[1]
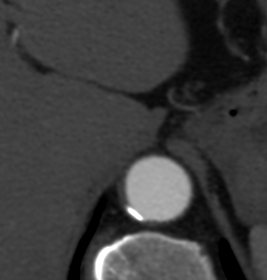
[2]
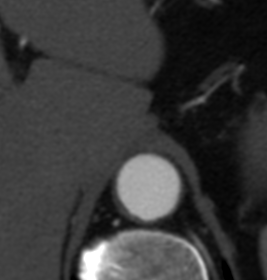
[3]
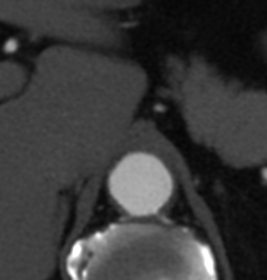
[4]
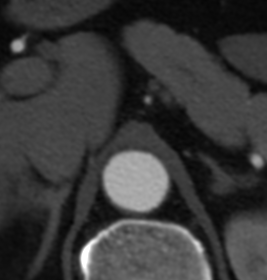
Axial CT angiography series of the aorta from top to bottom.
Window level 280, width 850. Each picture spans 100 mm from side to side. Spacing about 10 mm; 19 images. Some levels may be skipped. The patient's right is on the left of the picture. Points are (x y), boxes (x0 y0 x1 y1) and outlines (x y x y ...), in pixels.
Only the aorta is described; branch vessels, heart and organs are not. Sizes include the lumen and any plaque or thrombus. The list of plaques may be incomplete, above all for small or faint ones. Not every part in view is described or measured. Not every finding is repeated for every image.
Image 3. Aorta outline (130 153 155 156 172 178 170 196 153 214 132 216 110 192 108 178 112 170): no aneurysm, dissection or stenosis, about 23 mm across.
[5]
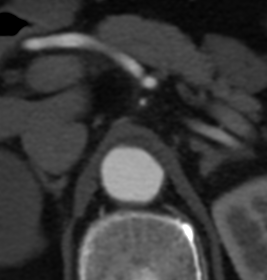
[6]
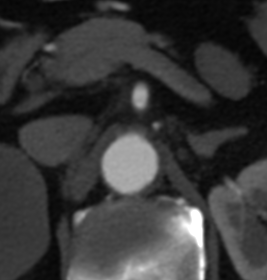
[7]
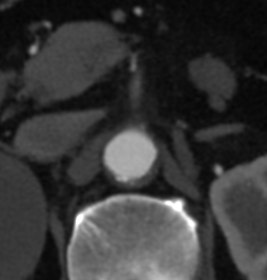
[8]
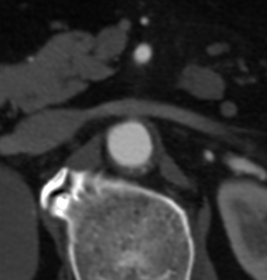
Image 5. Aorta outline (116 147 141 149 163 169 159 189 150 200 120 200 106 190 101 164): no aneurysm, dissection or stenosis, measuring 24 by 21 mm.
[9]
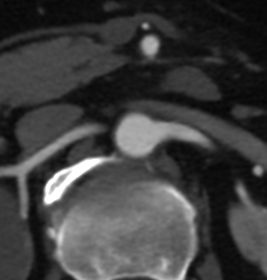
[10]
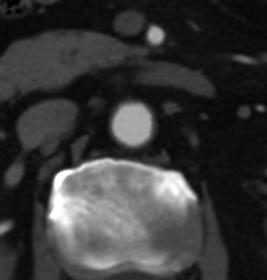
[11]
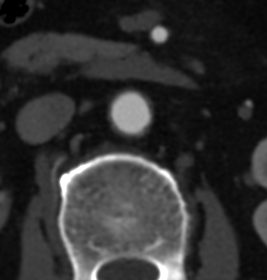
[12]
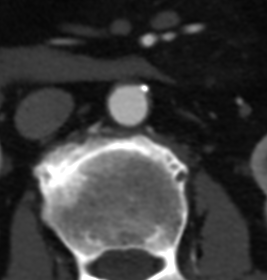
Image 11. Abdominal aorta outline (126 92 138 94 147 103 148 123 135 134 121 130 112 119 112 104): not aneurysmal, dissected or narrowed, diameter about 15 mm.
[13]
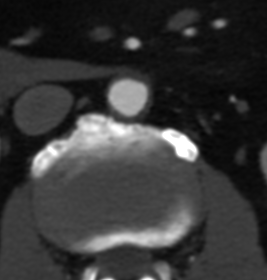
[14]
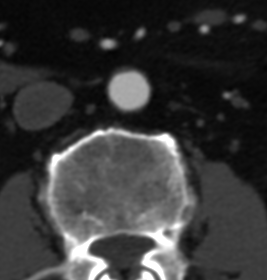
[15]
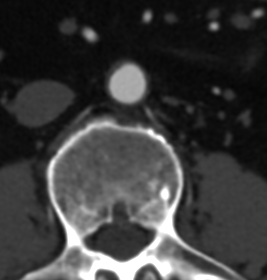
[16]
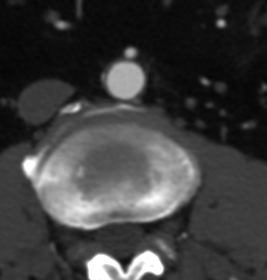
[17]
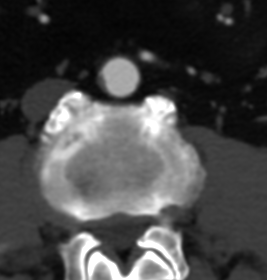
Image 15. Abdominal aorta outline (123 65 136 65 143 72 145 90 136 101 119 101 110 92 110 78): no aneurysm, dissection or stenosis, measuring 14 by 14 mm.
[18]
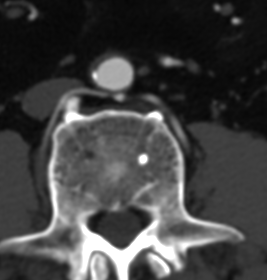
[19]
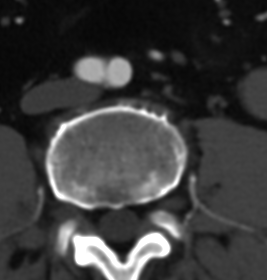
Image 18. Abdominal aorta outline (110 58 121 58 132 69 132 80 121 89 107 89 92 80 92 73): single lumen, without aneurysm or stenosis, short axis about 12 mm (oblique cut). Wall calcification: (95 76), on the right side.
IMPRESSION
No aneurysm, dissection or stenosis on these images. Atherosclerosis, with aortic wall calcification.